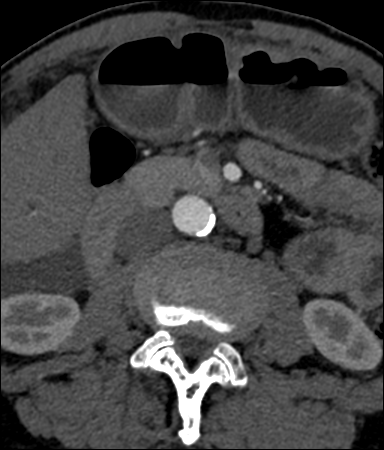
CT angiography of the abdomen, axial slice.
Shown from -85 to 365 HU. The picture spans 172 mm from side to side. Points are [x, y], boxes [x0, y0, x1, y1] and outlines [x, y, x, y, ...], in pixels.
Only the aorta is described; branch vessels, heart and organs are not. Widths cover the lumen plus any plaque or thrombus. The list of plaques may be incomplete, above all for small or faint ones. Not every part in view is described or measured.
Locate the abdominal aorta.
[173, 195, 213, 234].
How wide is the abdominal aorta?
Measuring 20 by 17 mm.
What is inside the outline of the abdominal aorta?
Lumen: near 220 HU. Calcified plaque: [212, 220], along the left posterior wall.
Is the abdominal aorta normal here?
Not aneurysmal, dissected or narrowed.